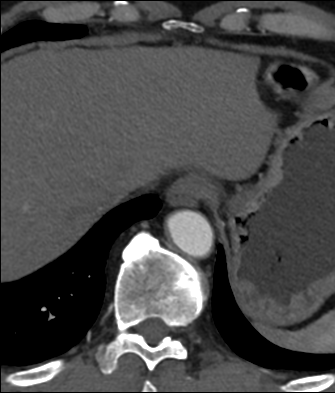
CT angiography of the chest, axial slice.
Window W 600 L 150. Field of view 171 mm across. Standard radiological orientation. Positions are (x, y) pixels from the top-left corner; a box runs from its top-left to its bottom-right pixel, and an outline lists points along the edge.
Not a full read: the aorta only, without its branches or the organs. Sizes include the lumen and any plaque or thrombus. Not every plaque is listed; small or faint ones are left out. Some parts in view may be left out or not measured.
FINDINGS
Descending aorta outline (180, 211) (192, 211) (200, 214) (209, 224) (211, 245) (203, 256) (187, 254) (166, 236) (165, 219) (173, 212): single lumen, without aneurysm or stenosis, about 20 mm wide, cut at a slant.
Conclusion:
No aneurysm, dissection or stenosis here.